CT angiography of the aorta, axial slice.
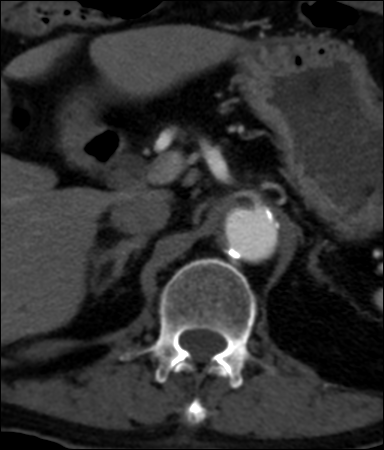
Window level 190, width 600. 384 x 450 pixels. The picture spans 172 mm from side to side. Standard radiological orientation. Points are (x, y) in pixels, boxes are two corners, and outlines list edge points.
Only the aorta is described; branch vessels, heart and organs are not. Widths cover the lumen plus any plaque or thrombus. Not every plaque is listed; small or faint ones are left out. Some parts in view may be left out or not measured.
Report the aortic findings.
[{"segment": "aorta", "location": "outline (249, 204) (266, 206) (278, 224) (278, 230) (273, 245) (266, 254) (248, 260) (234, 260) (219, 243) (219, 225) (228, 213)", "finding": "mild dilatation", "size": "measuring 28 by 24 mm", "lumen": "outline (236, 210) (260, 210) (263, 215) (268, 216) (275, 230) (275, 240) (266, 254) (254, 258) (242, 257) (242, 254) (231, 246) (227, 223) (228, 218)", "non-calcified wall material": "outline (224, 217) (227, 217) (225, 232) (229, 245) (222, 248) (218, 239) (218, 229), along the right wall, about 70 HU", "wall calcification": "(235, 254), along the right posterior wall"}]